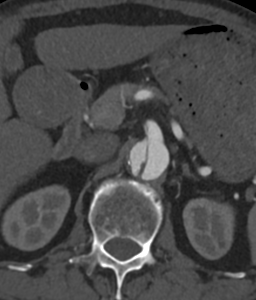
Axial CT angiogram image of the abdomen.
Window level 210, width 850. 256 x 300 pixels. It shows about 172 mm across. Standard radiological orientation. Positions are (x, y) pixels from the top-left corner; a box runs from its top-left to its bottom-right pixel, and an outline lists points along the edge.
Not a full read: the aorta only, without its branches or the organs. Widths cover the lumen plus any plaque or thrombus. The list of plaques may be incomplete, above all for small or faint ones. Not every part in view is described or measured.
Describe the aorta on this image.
Abdominal aorta outline (145, 138) (161, 141) (168, 152) (168, 163) (166, 167) (153, 179) (143, 179) (135, 175) (128, 162) (132, 148): dissection, 28 x 26 mm. True lumen: outline (145, 138) (152, 139) (138, 156) (146, 158) (135, 167) (133, 173) (131, 166) (133, 161) (130, 159) (130, 151) (138, 142) (141, 142), along the right anterior wall. False lumen: (157, 159), along the left wall, about 370 HU.